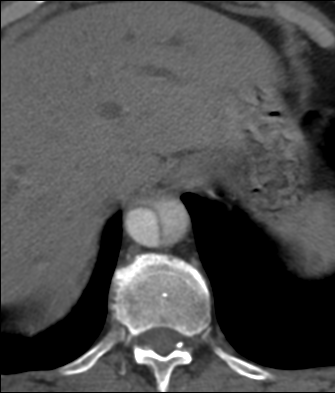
Axial CT angiography image of the aorta.
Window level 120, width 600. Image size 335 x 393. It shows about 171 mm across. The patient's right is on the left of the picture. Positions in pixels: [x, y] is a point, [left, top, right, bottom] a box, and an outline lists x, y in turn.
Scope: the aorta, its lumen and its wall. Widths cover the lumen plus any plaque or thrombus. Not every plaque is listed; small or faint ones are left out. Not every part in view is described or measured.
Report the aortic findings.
Aorta [126, 187, 185, 247]: dissection, with two lumens, 31 x 31 mm. True lumen: outline [137, 208, 144, 208, 154, 213, 159, 235, 157, 245, 139, 243, 127, 231, 128, 213], along the right posterior wall, about 220 HU. False lumen: [172, 218], on the left side, about 180 HU. Non-calcified wall material: outline [150, 187, 160, 187, 172, 193, 176, 198, 165, 200, 162, 197, 159, 201, 153, 202, 151, 204, 153, 211, 144, 207, 128, 211, 127, 207, 131, 199, 140, 191], along the anterior wall, near 60 HU.